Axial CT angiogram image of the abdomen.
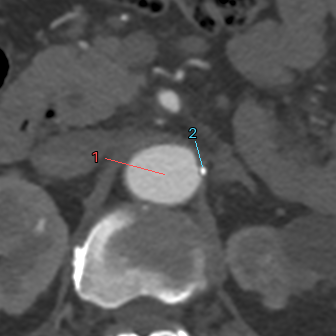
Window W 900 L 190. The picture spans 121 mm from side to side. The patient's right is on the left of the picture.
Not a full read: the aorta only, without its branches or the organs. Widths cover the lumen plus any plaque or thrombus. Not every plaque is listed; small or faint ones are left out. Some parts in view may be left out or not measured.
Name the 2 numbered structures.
1. Contrast-filled lumen of the abdominal aorta.
2. Wall calcification in the abdominal aorta.
No aneurysm, dissection or stenosis here. Atherosclerosis, with calcified plaque.